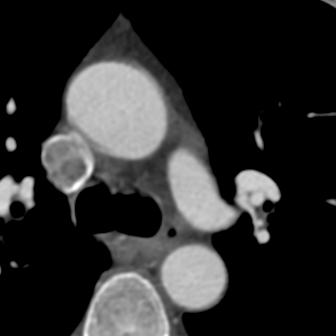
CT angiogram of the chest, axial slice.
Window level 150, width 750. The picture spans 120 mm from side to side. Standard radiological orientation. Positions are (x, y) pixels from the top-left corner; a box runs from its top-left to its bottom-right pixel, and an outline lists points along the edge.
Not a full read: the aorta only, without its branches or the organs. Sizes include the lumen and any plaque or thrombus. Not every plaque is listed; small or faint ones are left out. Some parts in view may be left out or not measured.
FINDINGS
Ascending aorta (67, 62)-(166, 157): single lumen, without aneurysm or stenosis, short axis about 31 mm (oblique cut). Patent lumen: near 330 HU.
Descending aorta (161, 246)-(224, 307): normal, about 22 mm across.
IMPRESSION
No aneurysm, dissection or stenosis here.